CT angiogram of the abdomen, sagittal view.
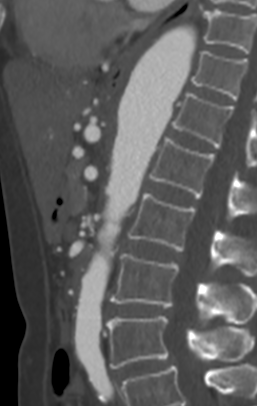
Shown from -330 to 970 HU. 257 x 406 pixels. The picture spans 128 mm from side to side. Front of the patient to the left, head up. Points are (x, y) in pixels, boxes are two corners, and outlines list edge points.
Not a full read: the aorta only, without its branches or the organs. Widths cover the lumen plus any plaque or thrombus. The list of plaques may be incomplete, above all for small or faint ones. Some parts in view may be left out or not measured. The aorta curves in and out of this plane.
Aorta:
Aorta from the diaphragm to the abdominal part outline (173, 29) (194, 32) (190, 67) (144, 169) (137, 196) (124, 211) (112, 242) (104, 245) (99, 235) (106, 223) (109, 202) (106, 189) (112, 172) (121, 99) (138, 62) (161, 34): single lumen, without aneurysm or stenosis, up to about 25 mm wide on this picture.
Abdominal aorta outline (104, 251) (110, 251) (111, 254) (108, 256) (108, 270) (100, 301) (98, 349) (101, 355) (78, 355) (75, 330) (82, 279) (89, 270) (95, 255) (102, 254): no aneurysm, dissection or stenosis, cut off-center by this plane.
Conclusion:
No aneurysm, dissection or stenosis here.